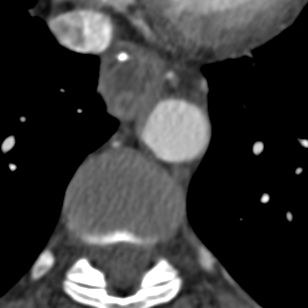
CT angiography of the chest, axial slice.
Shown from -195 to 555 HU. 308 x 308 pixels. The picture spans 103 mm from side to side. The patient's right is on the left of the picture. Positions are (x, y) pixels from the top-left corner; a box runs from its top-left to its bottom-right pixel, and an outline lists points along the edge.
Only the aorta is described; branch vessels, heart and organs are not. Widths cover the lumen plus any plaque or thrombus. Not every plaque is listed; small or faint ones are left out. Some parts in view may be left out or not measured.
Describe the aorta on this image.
Descending thoracic aorta (143, 101)-(206, 160): no aneurysm, dissection or stenosis, measuring 21 by 20 mm. Patent lumen: near 350 HU.